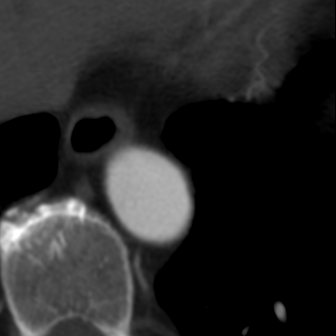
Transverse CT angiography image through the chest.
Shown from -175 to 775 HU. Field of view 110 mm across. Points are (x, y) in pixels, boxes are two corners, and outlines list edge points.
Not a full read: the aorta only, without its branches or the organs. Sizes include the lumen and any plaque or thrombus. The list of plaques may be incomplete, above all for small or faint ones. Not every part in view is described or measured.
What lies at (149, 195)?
Patent lumen of the descending thoracic aorta.
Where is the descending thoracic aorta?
(107, 148)-(190, 241).
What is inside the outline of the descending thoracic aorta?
Patent lumen: near 460 HU.
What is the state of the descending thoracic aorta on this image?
Unremarkable.
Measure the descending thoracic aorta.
Short axis about 25 mm (oblique cut).